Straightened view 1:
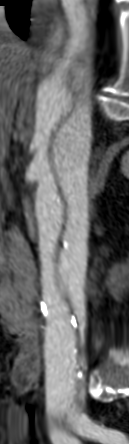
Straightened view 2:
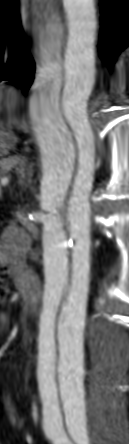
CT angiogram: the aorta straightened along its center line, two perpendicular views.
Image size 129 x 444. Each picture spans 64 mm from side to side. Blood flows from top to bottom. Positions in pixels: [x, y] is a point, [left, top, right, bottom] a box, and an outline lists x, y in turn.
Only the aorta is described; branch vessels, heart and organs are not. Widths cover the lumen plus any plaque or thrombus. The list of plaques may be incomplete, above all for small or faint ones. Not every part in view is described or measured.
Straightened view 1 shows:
Aorta from the descending thoracic part to the abdominal part outline [33, 0, 96, 1, 90, 103, 86, 104, 90, 145, 81, 287, 84, 371, 80, 412, 103, 428, 78, 443, 54, 443, 47, 411, 47, 330, 43, 327, 47, 318, 40, 309, 44, 267, 34, 144, 40, 77, 32, 50]: dissection, up to about 30 mm wide on this picture. True lumen: [57, 353], near 250 HU. False lumen: [59, 438]; [72, 148]; [81, 79]. Non-calcified plaque or thrombus: [44, 20]. Calcified plaque: [43, 307]; [73, 321]; [79, 374].
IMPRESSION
Dissection of the descending aorta and abdominal aorta. Calcified plaque.